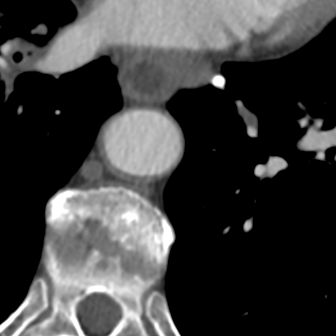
Transverse CT angiography image through the chest.
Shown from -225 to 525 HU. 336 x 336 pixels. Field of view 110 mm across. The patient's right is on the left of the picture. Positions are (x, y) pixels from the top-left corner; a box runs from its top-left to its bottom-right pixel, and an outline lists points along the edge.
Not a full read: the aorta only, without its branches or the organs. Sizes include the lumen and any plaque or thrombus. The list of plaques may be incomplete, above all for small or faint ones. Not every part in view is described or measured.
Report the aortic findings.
Descending aorta outline (130, 109) (153, 109) (168, 115) (180, 134) (176, 163) (153, 180) (134, 182) (120, 178) (99, 155) (101, 130) (114, 117): no aneurysm, dissection or stenosis, 27 x 24 mm. Contrast-filled lumen: about 310 HU.